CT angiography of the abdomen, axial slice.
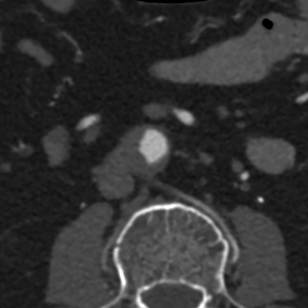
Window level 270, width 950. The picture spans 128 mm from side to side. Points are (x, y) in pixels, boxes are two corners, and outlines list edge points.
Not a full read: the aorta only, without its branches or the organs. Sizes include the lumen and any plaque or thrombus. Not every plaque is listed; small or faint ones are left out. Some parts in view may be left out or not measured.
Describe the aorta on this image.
Abdominal aorta (125, 123)-(171, 175): non-enhancing wall thickening beside a narrowed lumen, measuring 22 by 19 mm. Patent lumen: outline (146, 130) (155, 130) (166, 140) (166, 152) (153, 162) (148, 162) (140, 151) (140, 141), on the left anterior side, taking 35% of the vessel's area. Wall thickening: (137, 160), around most of the circumference, about 60 HU.